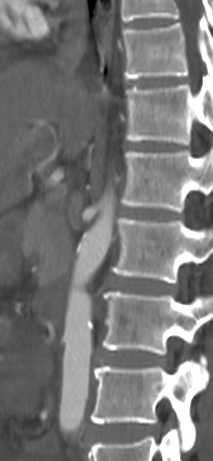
CT angiogram of the abdomen, sagittal view.
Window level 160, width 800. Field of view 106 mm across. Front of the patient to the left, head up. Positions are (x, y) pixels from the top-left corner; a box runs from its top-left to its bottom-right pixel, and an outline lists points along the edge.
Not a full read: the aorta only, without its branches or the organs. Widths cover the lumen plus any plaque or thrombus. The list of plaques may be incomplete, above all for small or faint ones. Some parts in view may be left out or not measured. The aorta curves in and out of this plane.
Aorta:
Abdominal aorta outline (106, 196) (113, 196) (111, 239) (100, 263) (91, 273) (93, 281) (82, 286) (89, 298) (93, 334) (90, 336) (87, 395) (82, 419) (71, 424) (60, 419) (60, 411) (66, 351) (64, 331) (75, 276) (76, 250) (83, 235) (100, 218) (101, 203): single lumen, without aneurysm or stenosis, greatest width here about 13 mm. Wall calcification: (90, 325).
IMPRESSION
No aneurysm, dissection or stenosis here. Atherosclerosis, with aortic wall calcification.